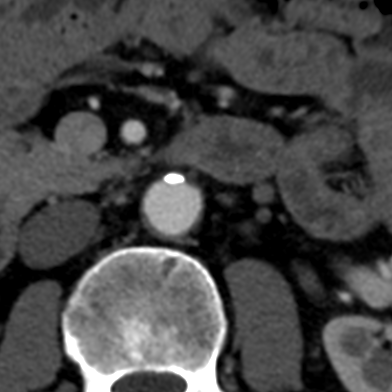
Axial CT angiography image of the abdomen.
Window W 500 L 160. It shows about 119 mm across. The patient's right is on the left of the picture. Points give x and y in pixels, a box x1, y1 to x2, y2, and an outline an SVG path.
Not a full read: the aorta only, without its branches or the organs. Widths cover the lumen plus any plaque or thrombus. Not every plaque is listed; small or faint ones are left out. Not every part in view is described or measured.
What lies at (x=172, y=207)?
Lumen of the abdominal aorta.
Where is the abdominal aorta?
x1=141 y1=174 x2=200 y2=237.
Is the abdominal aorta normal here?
Not aneurysmal, dissected or narrowed.
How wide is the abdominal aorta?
About 18 mm across.
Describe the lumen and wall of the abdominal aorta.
Lumen: near 240 HU. Wall calcification: (x=171, y=178), along the anterior wall.